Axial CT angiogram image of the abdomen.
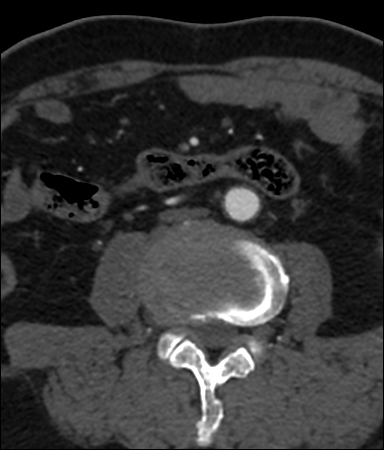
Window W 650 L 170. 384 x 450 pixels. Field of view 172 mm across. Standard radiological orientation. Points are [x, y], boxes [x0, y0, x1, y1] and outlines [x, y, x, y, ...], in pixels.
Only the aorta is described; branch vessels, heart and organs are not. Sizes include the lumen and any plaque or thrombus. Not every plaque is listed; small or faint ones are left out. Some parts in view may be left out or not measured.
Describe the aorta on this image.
[{"segment": "abdominal aorta", "location": "[227, 189, 257, 218]", "finding": "not aneurysmal, dissected or narrowed", "size": "diameter about 14 mm"}]